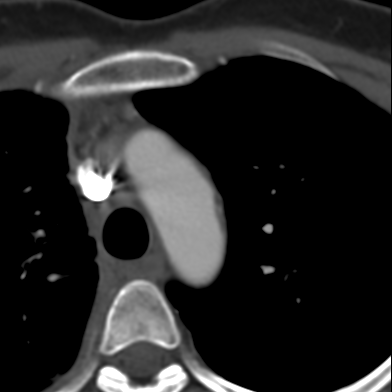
Axial CT angiography image of the upper chest.
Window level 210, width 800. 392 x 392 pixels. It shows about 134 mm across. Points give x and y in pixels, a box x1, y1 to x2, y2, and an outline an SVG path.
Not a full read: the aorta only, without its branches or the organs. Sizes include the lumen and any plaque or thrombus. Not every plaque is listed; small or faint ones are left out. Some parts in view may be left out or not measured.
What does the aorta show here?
Aortic arch outline M142 130L161 134L191 162L210 187L212 209L220 232V259L203 282L188 278L170 258L159 227L139 198V188L127 170L123 149Z: unremarkable, cut lengthwise, about 21 mm wide. Contrast-filled lumen: about 300 HU.